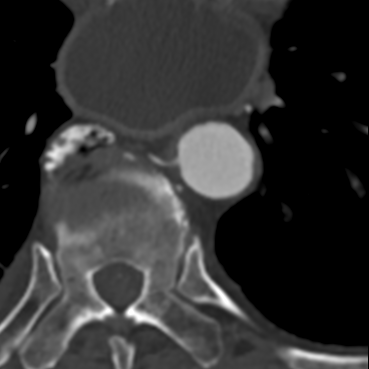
Transverse CT angiography image through the chest.
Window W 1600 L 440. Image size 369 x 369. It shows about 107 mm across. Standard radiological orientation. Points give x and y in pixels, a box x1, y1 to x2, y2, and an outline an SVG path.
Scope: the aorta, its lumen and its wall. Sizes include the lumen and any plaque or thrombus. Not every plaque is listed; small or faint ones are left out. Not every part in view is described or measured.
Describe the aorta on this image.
Descending thoracic aorta x1=176 y1=122 x2=253 y2=197: not aneurysmal, dissected or narrowed, about 23 mm across.